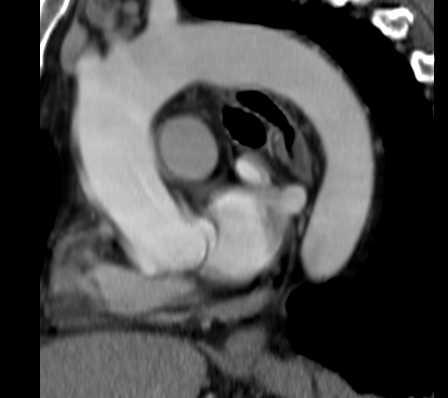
CT angiogram, oblique sagittal view along the aortic arch.
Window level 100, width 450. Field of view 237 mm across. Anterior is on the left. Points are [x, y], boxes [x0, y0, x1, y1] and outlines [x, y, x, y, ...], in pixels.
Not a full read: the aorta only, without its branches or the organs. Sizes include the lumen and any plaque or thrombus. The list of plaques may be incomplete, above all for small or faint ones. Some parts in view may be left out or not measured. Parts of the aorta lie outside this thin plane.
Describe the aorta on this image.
[{"segment": "aorta from the ascending part to the descending thoracic part", "location": "[74, 10, 371, 277]", "finding": "mild dilatation in the ascending part and in the arch", "size": "up to about 41 mm wide on this picture"}]